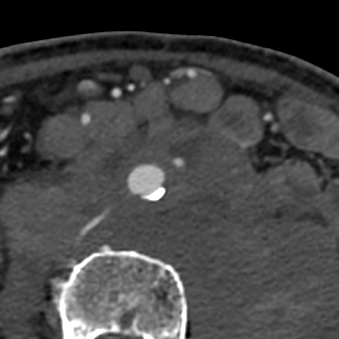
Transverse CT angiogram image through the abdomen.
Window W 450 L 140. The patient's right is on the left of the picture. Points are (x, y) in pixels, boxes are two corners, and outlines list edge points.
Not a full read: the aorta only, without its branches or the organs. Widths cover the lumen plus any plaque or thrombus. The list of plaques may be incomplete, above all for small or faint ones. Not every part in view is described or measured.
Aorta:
Abdominal aorta outline (139, 166) (153, 166) (163, 174) (165, 190) (157, 200) (148, 200) (129, 188) (129, 176): no aneurysm, dissection or stenosis. Lumen: outline (139, 166) (152, 166) (163, 174) (163, 180) (150, 193) (135, 193) (129, 187) (129, 176), near 230 HU. Calcified plaque: (158, 194), along the left posterior wall.
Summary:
No aneurysm, dissection or stenosis here. Atherosclerosis, with calcified plaque.